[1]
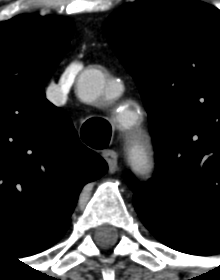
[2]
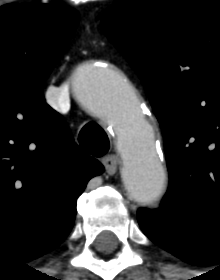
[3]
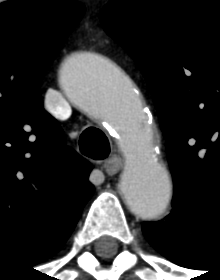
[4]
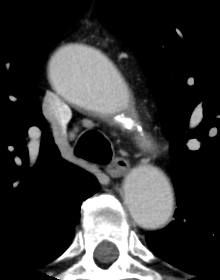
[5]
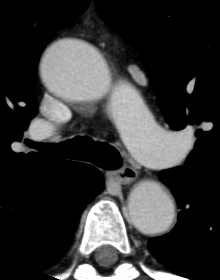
CT of the aorta, axial stack going downward.
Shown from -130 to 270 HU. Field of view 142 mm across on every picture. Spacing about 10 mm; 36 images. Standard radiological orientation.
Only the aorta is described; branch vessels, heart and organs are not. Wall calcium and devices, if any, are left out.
Images 1-5 pass through the ascending aorta, aortic arch and descending thoracic aorta.
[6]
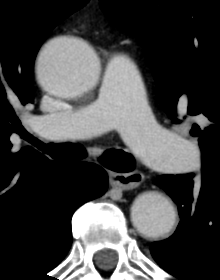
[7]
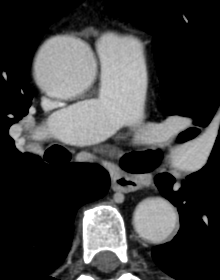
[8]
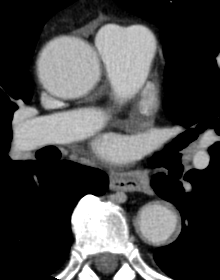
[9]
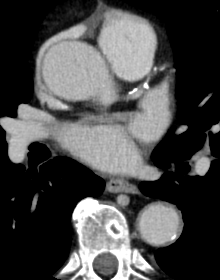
Images 6 to 9: ascending aorta and descending thoracic aorta.
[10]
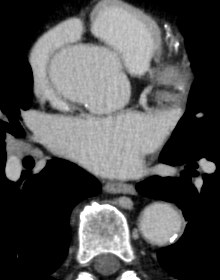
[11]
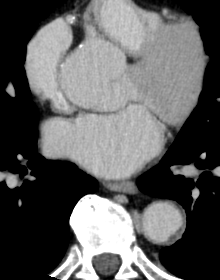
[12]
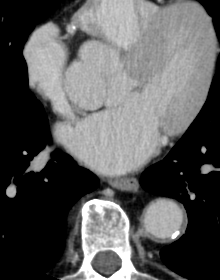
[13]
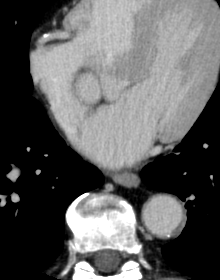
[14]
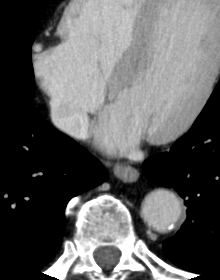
Images 10 to 14: ascending aorta and descending thoracic aorta.
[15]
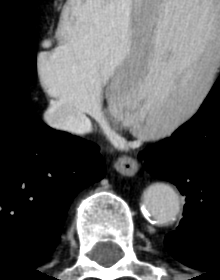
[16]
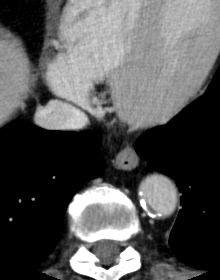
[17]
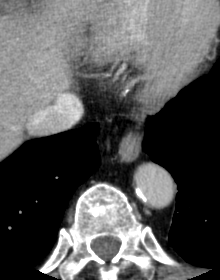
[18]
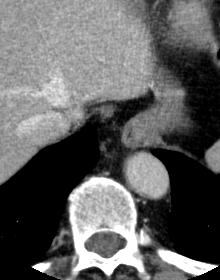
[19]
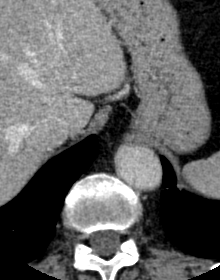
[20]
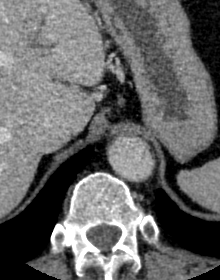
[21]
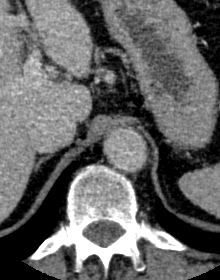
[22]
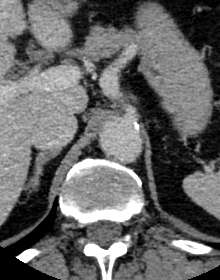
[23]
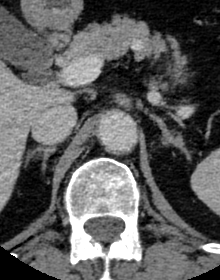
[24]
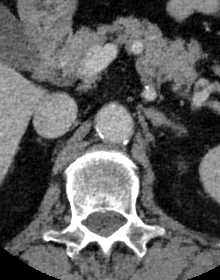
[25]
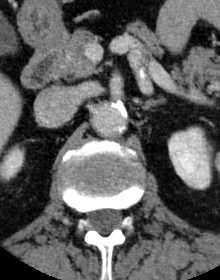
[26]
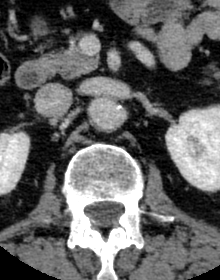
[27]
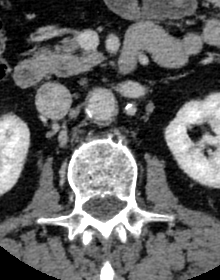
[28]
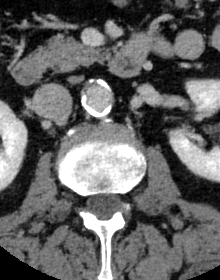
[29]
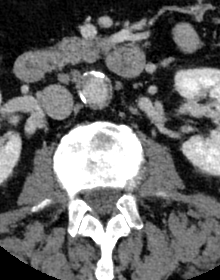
Images 27-29 pass through the abdominal aorta.
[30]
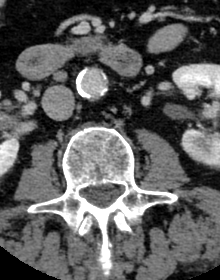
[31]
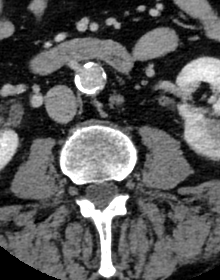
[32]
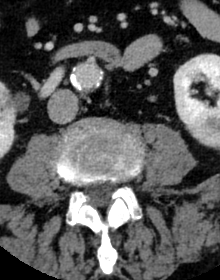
Images 30-32 pass through the abdominal aorta.
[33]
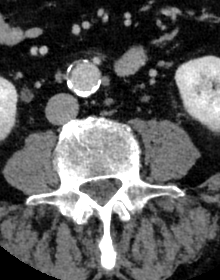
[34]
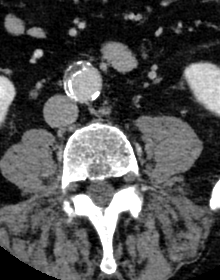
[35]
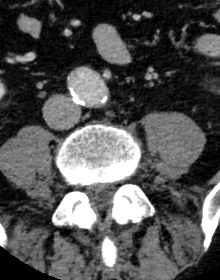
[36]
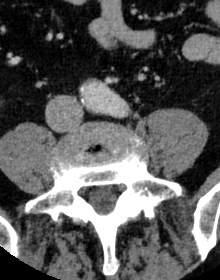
Images 33-36 pass through the abdominal aorta and aortic bifurcation.
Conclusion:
Venous phase. Attenuation in the aorta is near 150 HU. No aneurysm or dissection.